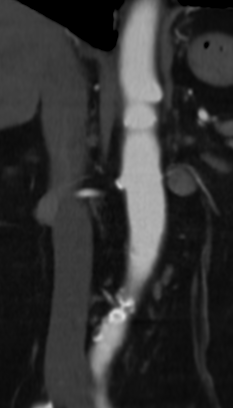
Coronal CT angiogram reformat of the abdominal aorta.
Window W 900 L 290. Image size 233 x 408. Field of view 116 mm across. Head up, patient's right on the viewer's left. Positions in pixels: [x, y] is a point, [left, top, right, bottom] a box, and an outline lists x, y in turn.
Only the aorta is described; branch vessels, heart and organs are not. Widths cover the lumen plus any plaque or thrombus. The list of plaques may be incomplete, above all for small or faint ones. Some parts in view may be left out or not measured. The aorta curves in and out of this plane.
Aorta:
Aorta from the descending thoracic part to the abdominal part outline [139, 0, 156, 0, 158, 6, 153, 58, 162, 95, 154, 104, 154, 135, 165, 194, 165, 229, 101, 387, 91, 368, 93, 334, 117, 292, 127, 285, 128, 275, 127, 202, 117, 184, 125, 133, 119, 61, 127, 18]: single lumen, without aneurysm or stenosis, cut off-center by this plane. Wall calcification: [122, 315].
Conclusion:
No aneurysm, dissection or stenosis here. Atherosclerosis, with aortic wall calcification.